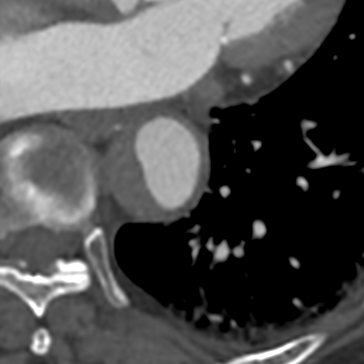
Transverse CT angiogram image through the chest.
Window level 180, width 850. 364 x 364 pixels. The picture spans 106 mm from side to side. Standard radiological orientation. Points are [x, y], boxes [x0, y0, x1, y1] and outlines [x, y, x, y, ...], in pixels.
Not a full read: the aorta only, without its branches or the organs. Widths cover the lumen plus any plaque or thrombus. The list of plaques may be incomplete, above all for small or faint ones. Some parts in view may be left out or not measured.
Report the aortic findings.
Descending thoracic aorta outline [143, 118, 181, 122, 202, 148, 202, 176, 191, 196, 176, 209, 135, 202, 113, 175, 113, 148, 123, 131]: dissection, with two lumens, about 27 mm across. True lumen: outline [160, 118, 174, 120, 186, 129, 198, 151, 191, 196, 176, 209, 164, 209, 157, 201, 136, 150, 141, 129]. False lumen: outline [143, 119, 146, 124, 135, 139, 135, 150, 156, 206, 144, 206, 128, 197, 113, 175, 113, 148, 127, 127], on the right side, near 70 HU.